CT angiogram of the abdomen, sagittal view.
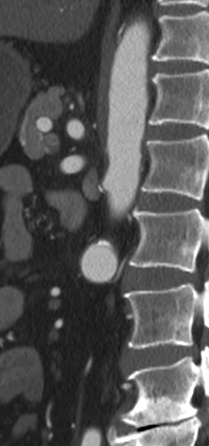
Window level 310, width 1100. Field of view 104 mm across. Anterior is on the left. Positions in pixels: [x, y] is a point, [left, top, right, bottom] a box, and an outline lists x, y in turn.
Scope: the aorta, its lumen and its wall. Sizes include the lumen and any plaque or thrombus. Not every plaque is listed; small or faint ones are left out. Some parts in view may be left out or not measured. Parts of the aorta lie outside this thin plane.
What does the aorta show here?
Aorta from the diaphragm to the abdominal part [99, 23, 149, 211]: no aneurysm, dissection or stenosis, greatest width here about 20 mm.
Abdominal aorta [82, 240, 116, 280]: no aneurysm, dissection or stenosis, up to about 17 mm wide on this picture. Calcified plaque: [100, 243].